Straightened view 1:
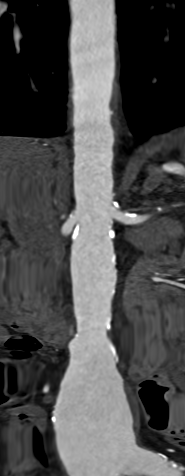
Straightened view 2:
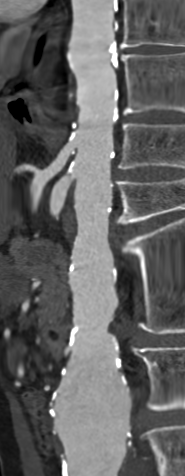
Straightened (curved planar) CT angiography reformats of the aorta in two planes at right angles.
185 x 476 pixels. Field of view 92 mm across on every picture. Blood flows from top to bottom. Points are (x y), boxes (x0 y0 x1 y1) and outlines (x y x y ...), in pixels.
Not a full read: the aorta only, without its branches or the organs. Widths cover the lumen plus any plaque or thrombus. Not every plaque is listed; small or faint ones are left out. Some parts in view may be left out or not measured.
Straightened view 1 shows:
Aorta from the descending thoracic part to the abdominal part: outline (70 0 114 0 115 15 112 130 116 138 111 171 112 200 119 203 118 214 112 221 117 277 113 296 77 318 74 316 69 269 74 227 71 223 66 224 76 205 72 165 74 127 70 123 73 112)
- finding: not aneurysmal, dissected or narrowed
- size: up to about 23 mm wide on this picture
- calcified plaque: (76 231); (112 234); (112 291); (113 259); (116 204)
Abdominal aorta: outline (109 298 112 298 112 313 106 334 115 344 116 367 137 408 135 442 177 463 128 475 68 475 63 471 50 419 56 402 53 395 67 370 63 366 68 364 68 343 76 329 74 319)
- finding: aneurysm
- size: up to about 42 mm wide on this picture
- non-calcified wall material: outline (126 388 131 391 130 394 137 408 138 425 136 427 133 424 134 419 126 396), near 40 HU
- calcified plaque: (53 419); (108 326); (112 349); (163 456)
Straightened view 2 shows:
Aorta from the descending thoracic part to the abdominal part: outline (71 0 119 0 114 70 118 116 113 129 116 151 110 162 113 189 108 225 119 303 110 321 76 296 67 282 77 234 75 186 66 172 75 158 68 143 69 114 74 112 66 57 73 22)
- finding: single lumen, without aneurysm or stenosis
- size: up to about 24 mm wide on this picture
- calcified plaque: (72 164); (115 62); (115 117)
Abdominal aorta: outline (72 293 111 321 108 329 120 344 121 371 133 395 130 411 133 442 127 451 127 462 117 475 61 474 61 457 57 454 51 428 53 419 49 414 49 403 62 378 62 362 67 358 64 351 69 344 73 323)
- finding: aneurysmal
- size: greatest width here about 40 mm
- non-calcified wall material: (59 446)
- calcified plaque: (52 412); (65 475); (74 330)
Impression:
Aneurysm of the abdominal aorta. Calcified and non-calcified wall material.